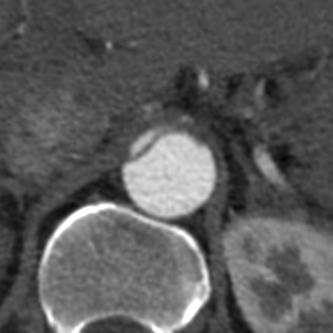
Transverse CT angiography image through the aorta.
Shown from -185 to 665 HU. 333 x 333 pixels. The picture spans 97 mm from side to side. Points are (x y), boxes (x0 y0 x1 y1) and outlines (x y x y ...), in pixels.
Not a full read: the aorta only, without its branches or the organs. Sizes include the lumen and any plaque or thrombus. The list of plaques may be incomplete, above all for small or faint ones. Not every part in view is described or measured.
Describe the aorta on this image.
Aorta: (125 133 216 217)
- finding: dissection, with two lumens
- size: measuring 27 by 25 mm
- true lumen: (141 142), on the right anterior side, near 410 HU
- false lumen: outline (169 135 178 135 191 146 204 145 211 151 216 179 209 195 190 212 158 217 150 214 139 198 129 195 125 165), about 500 HU